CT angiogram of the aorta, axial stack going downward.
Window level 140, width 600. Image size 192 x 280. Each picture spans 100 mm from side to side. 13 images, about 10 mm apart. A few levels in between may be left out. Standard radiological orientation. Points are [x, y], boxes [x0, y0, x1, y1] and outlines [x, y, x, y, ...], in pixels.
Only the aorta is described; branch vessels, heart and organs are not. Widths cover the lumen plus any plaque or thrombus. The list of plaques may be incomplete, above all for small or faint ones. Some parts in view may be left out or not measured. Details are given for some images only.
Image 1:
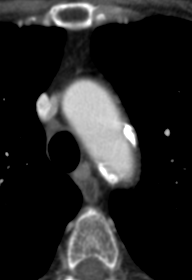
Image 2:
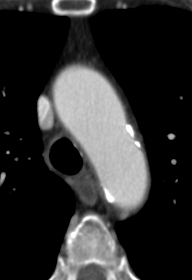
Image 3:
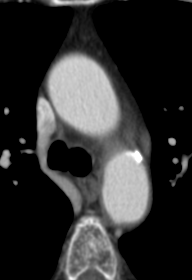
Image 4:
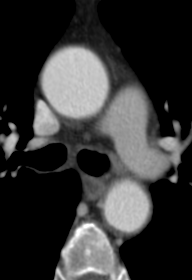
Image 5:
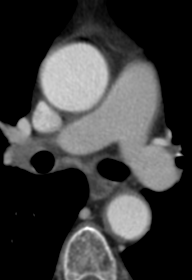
Image 4. Ascending aorta [44, 49, 106, 116]: no aneurysm, dissection or stenosis, diameter about 34 mm. Descending thoracic aorta [104, 181, 148, 230]: not aneurysmal, dissected or narrowed, diameter about 24 mm.
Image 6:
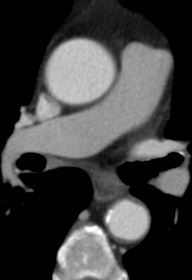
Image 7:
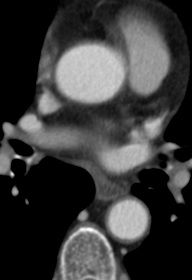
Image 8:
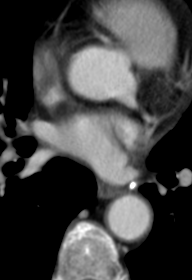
Image 8. Proximal ascending aorta [71, 49, 133, 99]: no aneurysm, dissection or stenosis, short axis about 26 mm (oblique cut). Descending thoracic aorta [109, 196, 148, 238]: no aneurysm, dissection or stenosis, 22 x 21 mm.
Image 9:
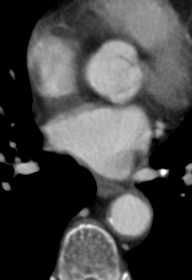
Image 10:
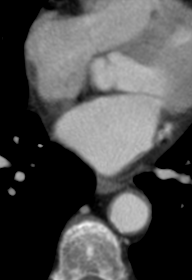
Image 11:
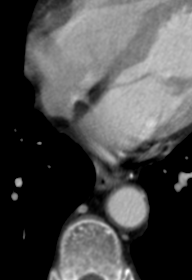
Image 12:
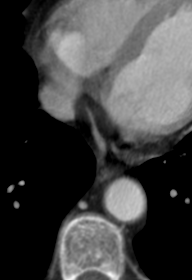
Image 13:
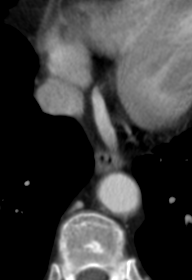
Image 12. Descending thoracic aorta [107, 180, 143, 220]: single lumen, without aneurysm or stenosis, measuring 21 by 19 mm.
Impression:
No aneurysm, dissection or stenosis on these images. Atherosclerosis, with aortic wall calcification.